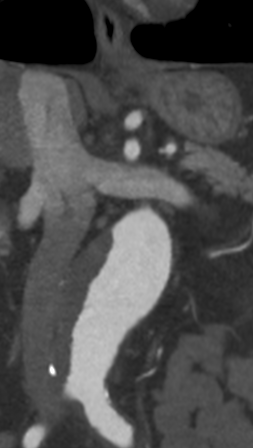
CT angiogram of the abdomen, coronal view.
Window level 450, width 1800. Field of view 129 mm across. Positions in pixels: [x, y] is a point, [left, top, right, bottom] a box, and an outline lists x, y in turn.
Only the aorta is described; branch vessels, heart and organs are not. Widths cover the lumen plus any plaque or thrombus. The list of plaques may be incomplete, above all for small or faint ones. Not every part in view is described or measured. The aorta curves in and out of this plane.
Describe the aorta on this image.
Abdominal aorta outline [142, 207, 167, 227, 168, 279, 138, 328, 120, 342, 103, 384, 109, 400, 91, 392, 67, 392, 74, 400, 58, 400, 50, 395, 56, 386, 48, 354, 60, 333, 56, 302, 67, 291, 61, 282, 82, 248]: aneurysm, up to about 45 mm wide on this picture. Lumen: outline [142, 207, 149, 207, 167, 227, 171, 240, 168, 279, 152, 308, 124, 335, 106, 376, 98, 380, 104, 394, 65, 393, 71, 365, 73, 327, 82, 311, 89, 285, 99, 274, 112, 247, 112, 229, 126, 214], about 850 HU. Non-calcified wall material: [84, 269]. Wall calcification: [52, 370].